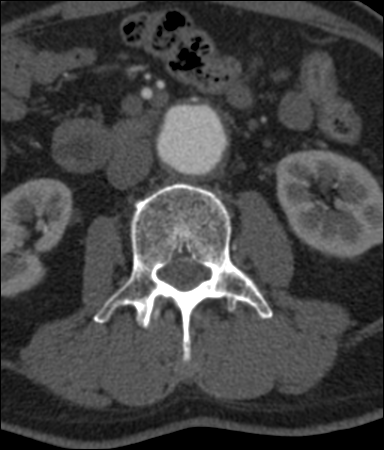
Axial CT angiography image of the abdomen.
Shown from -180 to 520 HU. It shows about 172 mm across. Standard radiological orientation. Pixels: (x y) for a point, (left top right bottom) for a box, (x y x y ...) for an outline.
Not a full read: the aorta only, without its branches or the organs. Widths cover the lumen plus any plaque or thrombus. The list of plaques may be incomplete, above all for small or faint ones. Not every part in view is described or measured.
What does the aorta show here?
[{"segment": "abdominal aorta", "location": "(153 98 231 177)", "finding": "aneurysm", "size": "about 35 mm across", "lumen": "(192 140)", "non-calcified plaque or thrombus": "(159 125), on the right side; (225 127), along the left wall"}]